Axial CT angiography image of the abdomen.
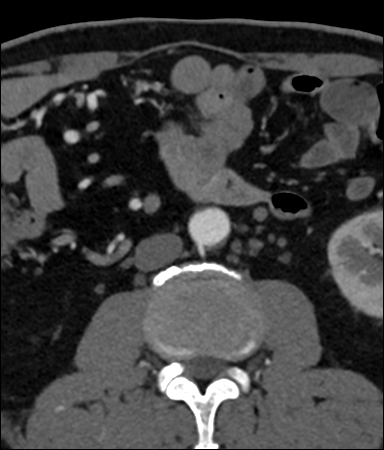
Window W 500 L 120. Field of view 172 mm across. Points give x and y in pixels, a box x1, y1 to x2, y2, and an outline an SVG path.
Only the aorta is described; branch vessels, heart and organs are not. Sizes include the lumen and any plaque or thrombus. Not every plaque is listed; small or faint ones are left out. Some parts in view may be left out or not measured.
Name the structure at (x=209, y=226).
Patent lumen of the abdominal aorta.
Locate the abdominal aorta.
x1=189 y1=207 x2=228 y2=246.
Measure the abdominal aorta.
Diameter about 18 mm.
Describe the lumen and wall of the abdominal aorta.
Patent lumen: near 230 HU.
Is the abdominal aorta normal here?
Not aneurysmal, dissected or narrowed.